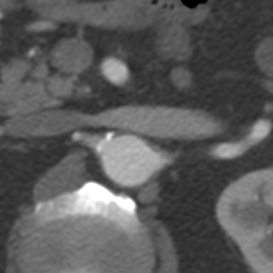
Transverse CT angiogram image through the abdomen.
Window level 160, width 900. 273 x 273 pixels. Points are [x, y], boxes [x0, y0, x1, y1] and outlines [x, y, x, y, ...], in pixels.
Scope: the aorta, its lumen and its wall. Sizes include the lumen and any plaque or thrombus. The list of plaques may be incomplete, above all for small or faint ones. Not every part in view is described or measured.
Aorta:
Abdominal aorta [96, 136, 159, 185]: no aneurysm, dissection or stenosis. Patent lumen: near 330 HU. Wall calcification: [99, 148], along the right wall.
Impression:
No aneurysm, dissection or stenosis here. Atherosclerosis, with aortic wall calcification.